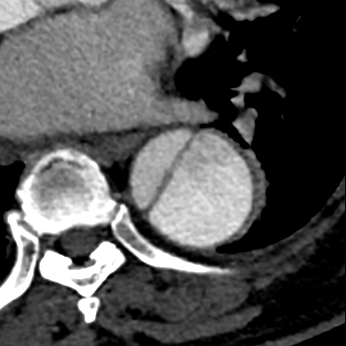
CT angiogram of the chest, axial slice.
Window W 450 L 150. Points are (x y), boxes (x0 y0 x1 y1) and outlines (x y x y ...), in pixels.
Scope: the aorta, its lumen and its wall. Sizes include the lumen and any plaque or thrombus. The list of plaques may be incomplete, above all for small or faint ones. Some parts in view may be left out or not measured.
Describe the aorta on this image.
Descending thoracic aorta: outline (204 129 216 131 241 145 255 159 264 190 255 220 241 234 214 247 190 247 172 241 151 224 146 212 132 198 130 175 137 154 151 138 177 131 198 133)
- finding: dissected, with a true and a false lumen
- true lumen: outline (177 131 190 131 194 136 173 154 152 205 139 208 132 198 132 164 151 138), on the right anterior side, about 220 HU
- false lumen: (205 195), near 280 HU
- non-calcified plaque or thrombus: (254 213), on the left posterior side; (257 177), on the left side